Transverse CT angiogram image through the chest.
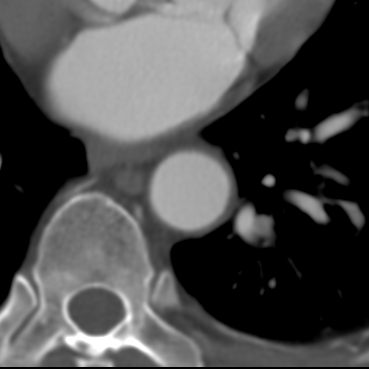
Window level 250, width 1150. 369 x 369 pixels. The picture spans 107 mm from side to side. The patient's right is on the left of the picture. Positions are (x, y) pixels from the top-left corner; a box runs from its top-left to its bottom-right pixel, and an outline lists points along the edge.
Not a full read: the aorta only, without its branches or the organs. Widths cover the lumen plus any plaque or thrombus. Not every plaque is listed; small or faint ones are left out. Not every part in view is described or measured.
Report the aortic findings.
Descending thoracic aorta (149, 150)-(229, 230): single lumen, without aneurysm or stenosis, diameter about 24 mm. Contrast-filled lumen: about 430 HU.